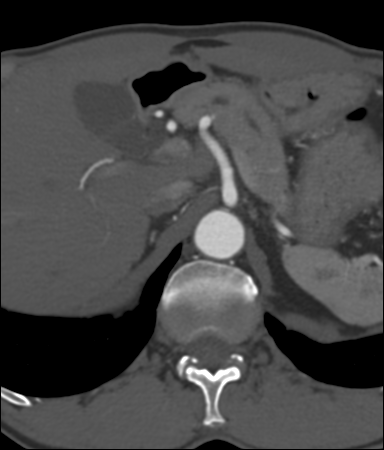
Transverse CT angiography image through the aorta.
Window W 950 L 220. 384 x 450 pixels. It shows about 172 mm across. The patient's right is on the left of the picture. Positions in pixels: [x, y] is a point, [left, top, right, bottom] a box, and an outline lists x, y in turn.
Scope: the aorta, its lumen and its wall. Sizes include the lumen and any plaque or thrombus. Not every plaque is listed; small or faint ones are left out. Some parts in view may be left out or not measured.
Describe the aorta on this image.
[{"segment": "aorta", "location": "[195, 209, 243, 258]", "finding": "not aneurysmal, dissected or narrowed", "size": "23 x 22 mm"}]